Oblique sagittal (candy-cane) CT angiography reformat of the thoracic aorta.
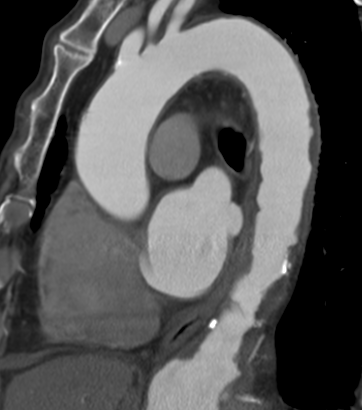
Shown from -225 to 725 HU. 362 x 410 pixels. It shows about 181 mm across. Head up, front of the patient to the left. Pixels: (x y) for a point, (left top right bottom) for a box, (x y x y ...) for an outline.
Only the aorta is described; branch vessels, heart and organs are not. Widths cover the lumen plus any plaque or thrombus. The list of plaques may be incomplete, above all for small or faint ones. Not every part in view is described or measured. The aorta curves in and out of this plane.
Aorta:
Aorta from the ascending part to the descending thoracic part (76 17 314 332): not aneurysmal, dissected or narrowed, up to about 34 mm wide on this picture. Non-calcified plaque or thrombus: (246 267); (269 296); (300 228). Wall calcification: (213 323); (284 269).
Aorta from the descending thoracic part to the diaphragm (139 329 249 409): aneurysm, only partly in this plane. Patent lumen: (191 383), about 380 HU. Non-calcified plaque or thrombus: outline (149 380 151 384 148 387 148 406 146 409 141 409 143 404 139 397 148 386); outline (201 335 206 337 193 357 189 360 179 360 177 358 179 354 186 351); outline (245 331 248 336 243 350 245 358 243 376 237 386 239 391 235 399 226 404 226 409 218 409 218 396 226 385 240 373 232 358 238 352 241 336).
IMPRESSION
Aneurysm of the descending thoracic aorta. Calcified plaque and non-calcified plaque or thrombus.